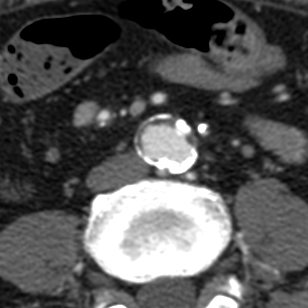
Axial CT angiogram image of the abdomen.
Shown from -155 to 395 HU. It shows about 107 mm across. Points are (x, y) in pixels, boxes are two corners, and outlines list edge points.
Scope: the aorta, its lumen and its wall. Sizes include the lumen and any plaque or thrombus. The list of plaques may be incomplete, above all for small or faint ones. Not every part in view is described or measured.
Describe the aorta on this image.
Abdominal aorta: outline (156, 114) (172, 115) (190, 127) (196, 160) (186, 172) (158, 172) (139, 157) (137, 135) (147, 119)
- finding: wall thickened by plaque or thrombus, with at most mild narrowing of the lumen
- size: measuring 22 by 20 mm
- patent lumen: outline (148, 125) (168, 125) (180, 133) (191, 146) (190, 156) (180, 161) (169, 161) (163, 155) (147, 157) (141, 149) (141, 137), taking 50% of the vessel's area
- calcified plaque: (177, 170), along the posterior wall; (181, 123), on the left anterior side